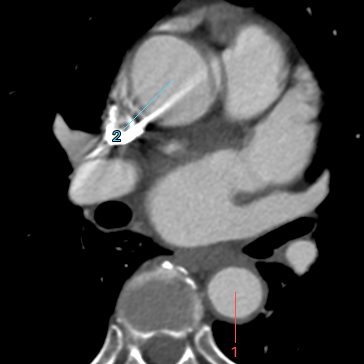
Axial CT angiography image of the chest.
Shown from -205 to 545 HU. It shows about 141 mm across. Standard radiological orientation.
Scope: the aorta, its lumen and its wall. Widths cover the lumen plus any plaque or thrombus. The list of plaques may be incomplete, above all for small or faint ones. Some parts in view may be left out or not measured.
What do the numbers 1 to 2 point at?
1. Lumen of the descending thoracic aorta.
2. Lumen of the ascending aorta.
No aneurysm, dissection or stenosis here.